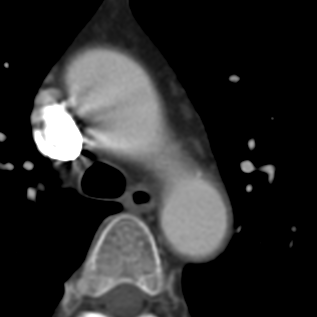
Axial CT angiography image of the upper chest.
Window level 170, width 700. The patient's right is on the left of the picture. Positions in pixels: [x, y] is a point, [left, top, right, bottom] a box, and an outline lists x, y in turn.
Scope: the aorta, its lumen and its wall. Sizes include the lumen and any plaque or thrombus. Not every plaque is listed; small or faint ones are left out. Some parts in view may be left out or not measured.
Findings:
Aortic arch outline [89, 49, 119, 51, 140, 65, 158, 97, 177, 160, 221, 195, 227, 227, 221, 245, 208, 255, 185, 255, 164, 236, 159, 213, 166, 180, 159, 169, 96, 147, 88, 118, 79, 117, 67, 102, 67, 68]: no dissection or stenosis seen.
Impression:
No dissection or stenosis here.